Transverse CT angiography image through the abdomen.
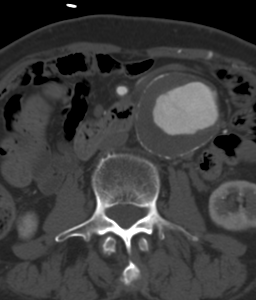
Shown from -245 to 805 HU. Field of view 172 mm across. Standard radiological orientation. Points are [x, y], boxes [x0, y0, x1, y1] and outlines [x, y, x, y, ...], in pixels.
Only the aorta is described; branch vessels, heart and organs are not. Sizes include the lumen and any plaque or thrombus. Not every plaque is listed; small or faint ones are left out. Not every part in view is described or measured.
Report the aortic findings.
Abdominal aorta [134, 73, 218, 158]: aneurysmal, diameter about 58 mm. Patent lumen: [186, 109], on the left anterior side. Non-calcified wall material: outline [168, 73, 195, 74, 214, 88, 211, 90, 201, 81, 190, 81, 155, 99, 154, 123, 175, 136, 188, 136, 216, 124, 203, 144, 196, 143, 176, 157, 157, 154, 147, 148, 134, 121, 144, 89, 165, 79], along the right posterior wall.